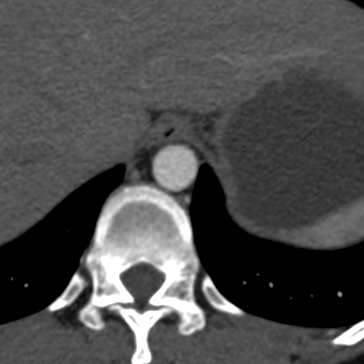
CT angiography of the aorta, axial slice.
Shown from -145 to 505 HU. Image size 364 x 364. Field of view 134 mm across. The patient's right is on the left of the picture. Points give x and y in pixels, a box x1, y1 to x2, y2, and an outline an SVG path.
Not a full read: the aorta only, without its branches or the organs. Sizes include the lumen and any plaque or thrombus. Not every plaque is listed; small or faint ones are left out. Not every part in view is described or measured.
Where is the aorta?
Outline M168 147H183L194 158V175L181 188L163 186L153 171L155 158Z.
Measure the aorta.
16 x 15 mm.
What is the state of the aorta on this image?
Unremarkable.
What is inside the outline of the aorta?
Lumen: about 290 HU.